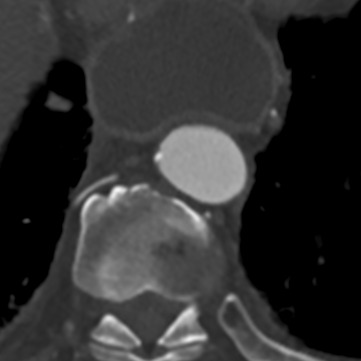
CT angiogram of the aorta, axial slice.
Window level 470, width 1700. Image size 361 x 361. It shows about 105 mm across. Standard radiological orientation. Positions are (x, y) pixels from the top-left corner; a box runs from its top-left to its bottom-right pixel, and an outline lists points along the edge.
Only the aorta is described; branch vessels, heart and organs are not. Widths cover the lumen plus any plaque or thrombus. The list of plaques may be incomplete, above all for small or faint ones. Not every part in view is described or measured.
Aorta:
Aorta outline (183, 125) (216, 127) (235, 141) (246, 164) (244, 188) (235, 197) (218, 204) (200, 202) (169, 183) (146, 162) (146, 153) (156, 148) (172, 129): no aneurysm, dissection or stenosis, short axis about 22 mm (oblique cut).
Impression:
No aneurysm, dissection or stenosis here.